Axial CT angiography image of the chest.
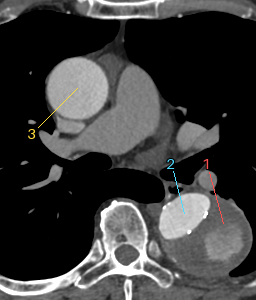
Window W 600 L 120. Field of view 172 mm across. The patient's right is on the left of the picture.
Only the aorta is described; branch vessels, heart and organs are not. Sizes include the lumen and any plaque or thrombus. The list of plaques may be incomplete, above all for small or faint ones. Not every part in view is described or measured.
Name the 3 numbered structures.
1. Non-calcified plaque or thrombus in the descending aorta.
2. True lumen of the descending aorta.
3. Contrast-filled lumen of the ascending aorta.
Mild dilatation of the ascending aorta. Aneurysm with dissection of the descending aorta. The ascending aorta is spared here and on the rest of the scan: Stanford type B.